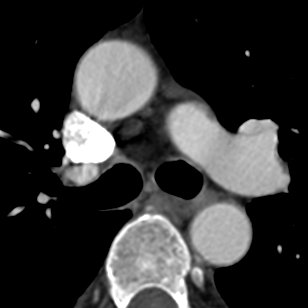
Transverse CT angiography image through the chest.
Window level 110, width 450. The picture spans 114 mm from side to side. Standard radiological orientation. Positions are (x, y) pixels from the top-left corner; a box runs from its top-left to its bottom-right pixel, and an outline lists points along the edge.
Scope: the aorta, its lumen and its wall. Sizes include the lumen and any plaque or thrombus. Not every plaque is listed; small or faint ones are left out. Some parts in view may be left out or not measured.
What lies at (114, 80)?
Lumen of the ascending aorta.
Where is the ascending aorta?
(78, 42)-(154, 119).
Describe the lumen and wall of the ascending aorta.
Lumen: about 190 HU.
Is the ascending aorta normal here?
Single lumen, without aneurysm or stenosis.
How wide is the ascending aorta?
30 x 27 mm.
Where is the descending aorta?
(193, 204)-(248, 263).
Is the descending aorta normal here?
Single lumen, without aneurysm or stenosis.
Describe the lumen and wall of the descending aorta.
Lumen: near 200 HU.
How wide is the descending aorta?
22 x 21 mm.